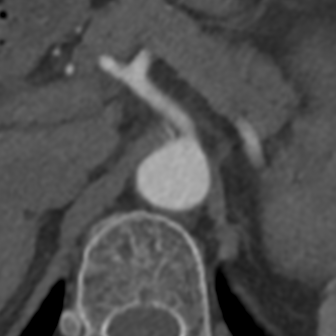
CT angiography of the aorta, axial slice.
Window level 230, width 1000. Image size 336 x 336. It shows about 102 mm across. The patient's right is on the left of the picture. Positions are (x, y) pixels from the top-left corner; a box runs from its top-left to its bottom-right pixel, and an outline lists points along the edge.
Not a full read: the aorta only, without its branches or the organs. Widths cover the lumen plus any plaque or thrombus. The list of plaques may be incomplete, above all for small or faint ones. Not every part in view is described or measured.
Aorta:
Aorta (137, 138)-(209, 210): single lumen, without aneurysm or stenosis, 23 x 21 mm.
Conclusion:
No aneurysm, dissection or stenosis here.